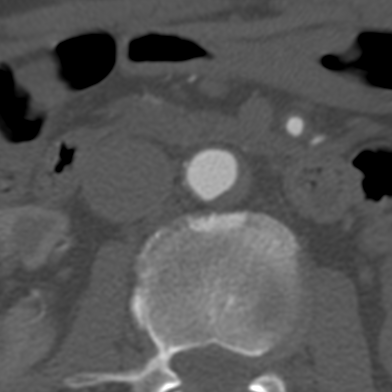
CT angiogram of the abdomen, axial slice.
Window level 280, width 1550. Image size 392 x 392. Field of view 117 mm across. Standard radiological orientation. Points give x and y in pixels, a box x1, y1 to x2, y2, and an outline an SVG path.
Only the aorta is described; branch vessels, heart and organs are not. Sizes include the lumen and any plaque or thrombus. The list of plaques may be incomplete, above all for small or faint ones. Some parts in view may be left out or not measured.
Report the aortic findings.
Abdominal aorta: x1=187 y1=151 x2=236 y2=198
- finding: single lumen, without aneurysm or stenosis
- size: measuring 16 by 14 mm